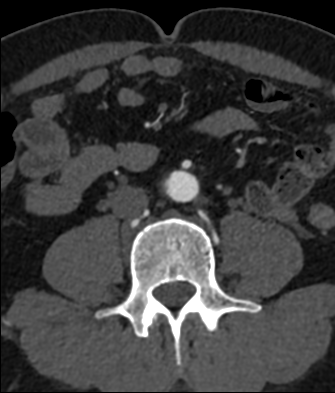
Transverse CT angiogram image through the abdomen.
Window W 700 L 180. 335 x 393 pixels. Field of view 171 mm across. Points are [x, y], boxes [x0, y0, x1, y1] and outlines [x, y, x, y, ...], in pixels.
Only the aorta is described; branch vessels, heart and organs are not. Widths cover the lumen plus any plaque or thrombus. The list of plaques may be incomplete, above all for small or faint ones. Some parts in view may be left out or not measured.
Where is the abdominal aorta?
[161, 172, 197, 201].
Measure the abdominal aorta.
About 15 mm wide, cut at a slant.
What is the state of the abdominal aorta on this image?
No aneurysm, dissection or stenosis.
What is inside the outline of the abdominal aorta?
Contrast-filled lumen: near 350 HU. Non-calcified wall material: [163, 186], on the right side.